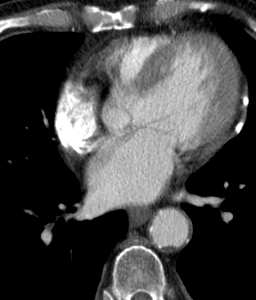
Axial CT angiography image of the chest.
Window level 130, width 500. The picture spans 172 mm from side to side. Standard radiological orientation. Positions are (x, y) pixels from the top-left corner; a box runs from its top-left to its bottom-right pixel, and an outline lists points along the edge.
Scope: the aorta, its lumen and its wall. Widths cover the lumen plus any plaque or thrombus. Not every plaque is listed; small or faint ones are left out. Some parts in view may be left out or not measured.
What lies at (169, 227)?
Patent lumen of the descending thoracic aorta.
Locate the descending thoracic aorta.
Outline (167, 209) (173, 209) (178, 212) (185, 219) (187, 225) (185, 243) (176, 251) (164, 251) (159, 248) (153, 241) (153, 237) (149, 232) (149, 227) (158, 213) (161, 210).
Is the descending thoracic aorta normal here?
Single lumen, without aneurysm or stenosis.
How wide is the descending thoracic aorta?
29 x 25 mm.
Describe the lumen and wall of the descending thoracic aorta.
Patent lumen: about 230 HU. Non-calcified wall material: outline (168, 245) (176, 247) (180, 245) (183, 246) (176, 251) (164, 251) (161, 249) (163, 246), along the posterior wall, near 30 HU.